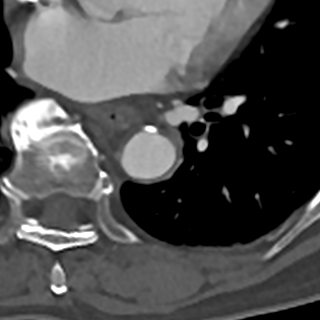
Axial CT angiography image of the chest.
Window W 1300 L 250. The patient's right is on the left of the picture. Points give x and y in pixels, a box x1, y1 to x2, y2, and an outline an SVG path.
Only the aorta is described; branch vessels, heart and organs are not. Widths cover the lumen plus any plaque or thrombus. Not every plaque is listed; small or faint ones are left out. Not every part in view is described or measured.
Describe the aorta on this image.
Descending aorta outline M142 126L158 128L159 136L173 148V163L158 176H133L123 166L125 147Z: single lumen, without aneurysm or stenosis. Calcified plaque: (x=150, y=128), along the anterior wall.